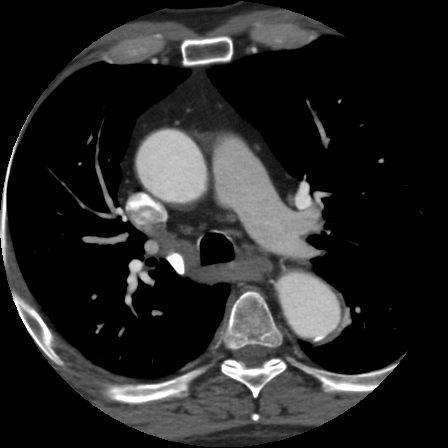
CT of the chest, axial slice.
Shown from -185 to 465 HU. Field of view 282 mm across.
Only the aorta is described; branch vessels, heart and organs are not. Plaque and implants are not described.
In view: ascending aorta and descending aorta.
IMPRESSION
Contrast-enhanced, arterial phase. The aortic blood measures about 290 HU. No aneurysm or dissection.